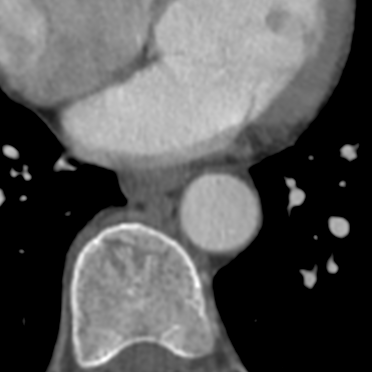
CT angiogram of the chest, axial slice.
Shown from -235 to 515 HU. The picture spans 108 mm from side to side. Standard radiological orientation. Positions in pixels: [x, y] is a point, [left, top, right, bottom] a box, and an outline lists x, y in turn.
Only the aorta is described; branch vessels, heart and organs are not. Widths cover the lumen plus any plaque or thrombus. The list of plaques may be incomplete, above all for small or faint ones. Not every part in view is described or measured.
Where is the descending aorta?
Outline [204, 175, 228, 175, 244, 184, 255, 200, 253, 231, 243, 243, 229, 250, 207, 250, 183, 229, 181, 207, 185, 191].
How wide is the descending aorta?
About 22 mm across.
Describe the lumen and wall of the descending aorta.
Contrast-filled lumen: about 270 HU.
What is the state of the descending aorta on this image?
Normal.